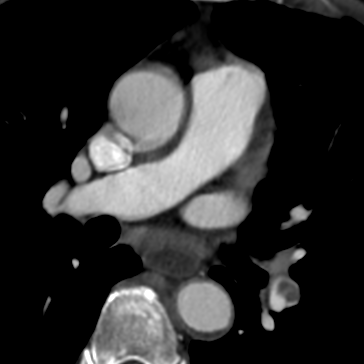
CT angiography of the chest, axial slice.
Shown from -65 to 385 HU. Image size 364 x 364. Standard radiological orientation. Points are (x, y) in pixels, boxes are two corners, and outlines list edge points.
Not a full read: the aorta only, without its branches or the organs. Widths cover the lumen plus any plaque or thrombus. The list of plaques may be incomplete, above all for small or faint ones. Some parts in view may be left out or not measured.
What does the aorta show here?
Proximal ascending aorta (111, 61)-(193, 147): not aneurysmal, dissected or narrowed.
Descending aorta (176, 282)-(234, 340): not aneurysmal, dissected or narrowed. Contrast-filled lumen: outline (189, 284) (212, 284) (225, 295) (230, 309) (227, 324) (209, 330) (196, 329) (185, 322) (178, 306) (178, 295). Non-calcified wall material: outline (177, 312) (187, 325) (196, 330) (210, 332) (228, 324) (230, 328) (214, 340) (197, 340) (180, 328), along the posterior wall, near 40 HU.